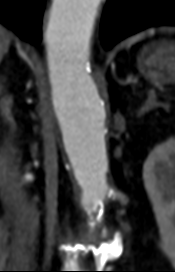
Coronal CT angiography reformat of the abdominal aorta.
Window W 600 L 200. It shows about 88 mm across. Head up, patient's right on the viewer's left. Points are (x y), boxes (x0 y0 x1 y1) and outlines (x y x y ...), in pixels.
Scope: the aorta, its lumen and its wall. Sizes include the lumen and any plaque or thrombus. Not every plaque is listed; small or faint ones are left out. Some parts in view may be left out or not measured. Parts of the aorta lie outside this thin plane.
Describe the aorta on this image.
Aorta from the descending thoracic part to the abdominal part: outline (52 0 100 0 89 35 88 61 92 71 88 74 104 103 103 126 107 129 103 135 107 163 104 176 109 196 103 198 101 214 82 209 85 206 83 190 74 170 65 166 70 158 54 109 49 53 43 38)
- finding: not aneurysmal, dissected or narrowed
- size: up to about 23 mm wide on this picture
- calcified plaque: (88 69); (100 212)